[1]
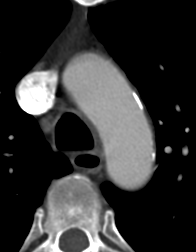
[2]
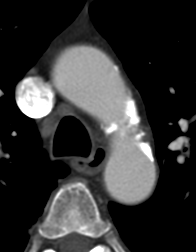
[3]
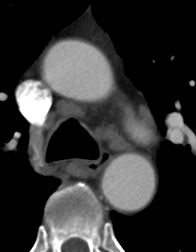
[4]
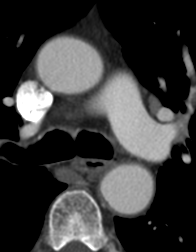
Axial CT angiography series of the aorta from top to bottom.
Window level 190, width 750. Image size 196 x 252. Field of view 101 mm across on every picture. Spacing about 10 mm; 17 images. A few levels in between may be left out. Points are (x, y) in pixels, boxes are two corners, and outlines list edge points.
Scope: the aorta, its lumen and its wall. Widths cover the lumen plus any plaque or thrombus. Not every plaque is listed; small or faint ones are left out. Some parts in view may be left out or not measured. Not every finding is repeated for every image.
Image 1. Aortic arch outline (81, 52) (97, 52) (110, 60) (122, 73) (144, 107) (148, 126) (152, 132) (152, 141) (158, 154) (158, 165) (152, 178) (142, 186) (135, 188) (117, 186) (103, 172) (101, 165) (102, 142) (72, 100) (64, 84) (65, 67): not aneurysmal, dissected or narrowed, seen along its length, about 29 mm in width. Non-calcified plaque or thrombus: (104, 163); (154, 169). Calcified plaque: (136, 98); (153, 155).
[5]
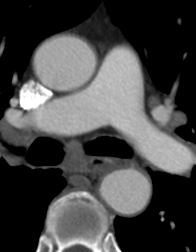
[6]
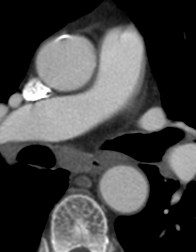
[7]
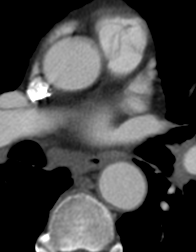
Image 5. Ascending aorta (35, 37)-(94, 89): not aneurysmal, dissected or narrowed, 31 x 27 mm. Descending thoracic aorta (99, 163)-(152, 216): single lumen, without aneurysm or stenosis, 28 x 27 mm. Lumen: (126, 191). Non-calcified plaque or thrombus: (124, 166), on the anterior side.
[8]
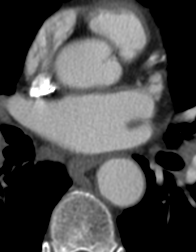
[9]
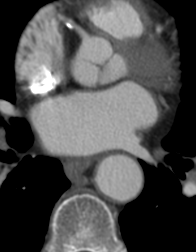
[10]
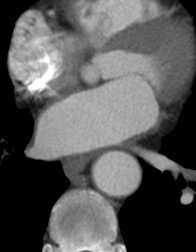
Image 9. Descending thoracic aorta (94, 154)-(141, 201): no aneurysm, dissection or stenosis, about 25 mm across.
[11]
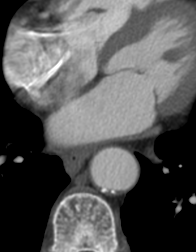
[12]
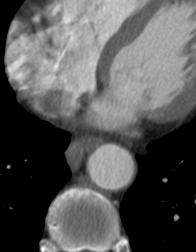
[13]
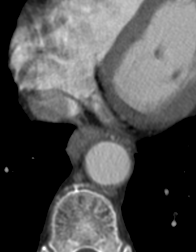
Image 13. Descending thoracic aorta (84, 140)-(131, 187): not aneurysmal, dissected or narrowed, diameter about 25 mm. Lumen: (108, 163).
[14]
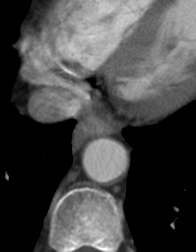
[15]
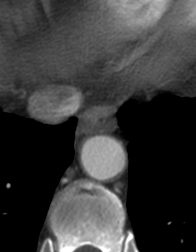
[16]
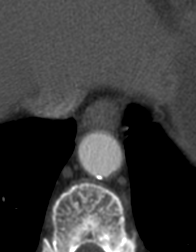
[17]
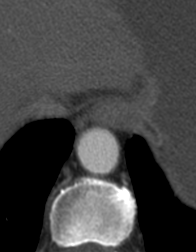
Image 14. Descending thoracic aorta (81, 136)-(128, 183): not aneurysmal, dissected or narrowed, diameter about 25 mm. Lumen: (104, 160).
Conclusion:
No aneurysm, dissection or stenosis on these images. Atherosclerosis, with calcified and non-calcified wall material.